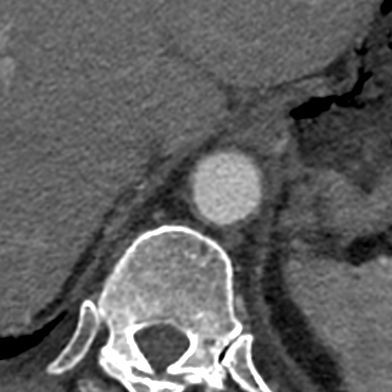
Axial CT angiogram image of the aorta.
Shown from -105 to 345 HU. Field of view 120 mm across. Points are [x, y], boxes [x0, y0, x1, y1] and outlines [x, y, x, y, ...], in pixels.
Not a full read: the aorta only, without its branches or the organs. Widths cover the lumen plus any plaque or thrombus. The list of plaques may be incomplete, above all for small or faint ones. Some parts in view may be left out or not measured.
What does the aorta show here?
Aorta: outline [217, 151, 246, 154, 266, 174, 266, 208, 246, 229, 210, 229, 190, 209, 188, 180, 192, 169, 205, 156]
- finding: no aneurysm, dissection or stenosis
- size: measuring 25 by 25 mm
- patent lumen: outline [219, 151, 226, 154, 234, 151, 249, 158, 259, 170, 261, 187, 255, 211, 223, 225, 207, 220, 192, 198, 192, 174, 203, 158], about 200 HU
- non-calcified wall material: outline [263, 172, 268, 181, 268, 202, 250, 227, 216, 231, 203, 224, 212, 221, 221, 228, 249, 213, 257, 213], along the left posterior wall, near 40 HU